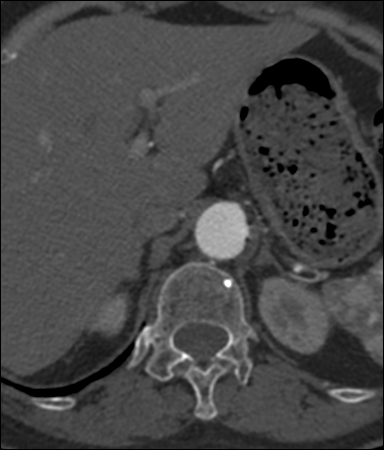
CT angiography of the aorta, axial slice.
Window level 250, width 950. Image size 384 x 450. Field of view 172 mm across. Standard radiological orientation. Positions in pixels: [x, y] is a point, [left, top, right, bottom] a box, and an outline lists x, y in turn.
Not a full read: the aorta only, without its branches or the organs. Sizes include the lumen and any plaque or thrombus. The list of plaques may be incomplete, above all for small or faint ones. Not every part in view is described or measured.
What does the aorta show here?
[{"segment": "aorta", "location": "[197, 203, 249, 257]", "finding": "not aneurysmal, dissected or narrowed", "size": "diameter about 24 mm"}]